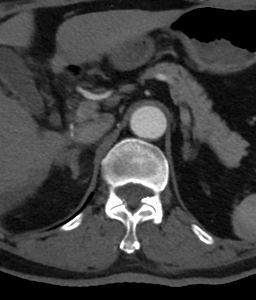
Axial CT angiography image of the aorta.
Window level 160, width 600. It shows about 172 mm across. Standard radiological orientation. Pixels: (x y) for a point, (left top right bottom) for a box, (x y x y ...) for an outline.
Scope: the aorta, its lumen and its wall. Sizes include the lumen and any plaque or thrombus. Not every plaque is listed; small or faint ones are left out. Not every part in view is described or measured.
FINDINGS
Aorta outline (143 107 154 107 158 109 165 119 164 130 155 137 140 136 132 128 131 120 133 114): not aneurysmal, dissected or narrowed, about 22 mm across. Contrast-filled lumen: near 270 HU.
Conclusion:
No aneurysm, dissection or stenosis here.